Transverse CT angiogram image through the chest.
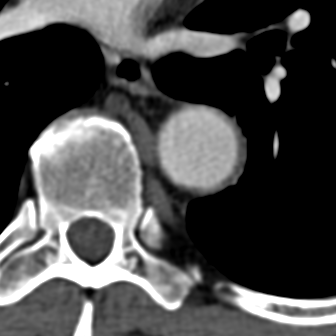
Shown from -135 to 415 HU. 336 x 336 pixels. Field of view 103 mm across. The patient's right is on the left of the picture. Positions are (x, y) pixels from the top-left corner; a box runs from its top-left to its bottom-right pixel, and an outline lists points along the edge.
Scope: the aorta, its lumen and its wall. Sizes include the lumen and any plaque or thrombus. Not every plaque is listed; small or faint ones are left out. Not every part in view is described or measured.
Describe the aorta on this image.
Descending aorta (160, 107)-(242, 187): no aneurysm, dissection or stenosis, diameter about 25 mm. Contrast-filled lumen: about 230 HU.